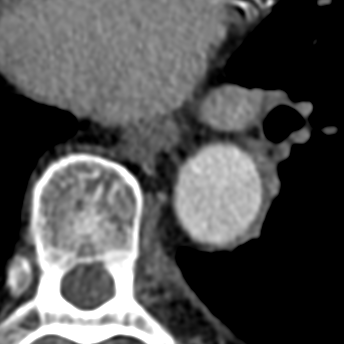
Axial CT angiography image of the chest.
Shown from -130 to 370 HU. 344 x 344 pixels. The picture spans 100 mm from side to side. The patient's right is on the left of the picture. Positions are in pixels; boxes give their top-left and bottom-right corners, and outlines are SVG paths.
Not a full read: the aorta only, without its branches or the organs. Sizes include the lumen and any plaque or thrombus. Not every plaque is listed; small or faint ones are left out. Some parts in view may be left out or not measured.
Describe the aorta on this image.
Descending thoracic aorta x1=178 y1=146 x2=260 y2=241: not aneurysmal, dissected or narrowed, measuring 28 by 24 mm.